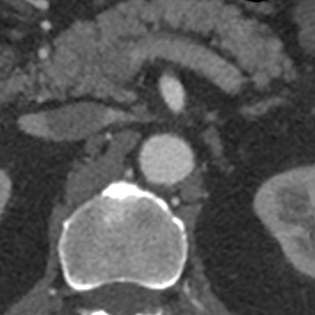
Transverse CT angiography image through the abdomen.
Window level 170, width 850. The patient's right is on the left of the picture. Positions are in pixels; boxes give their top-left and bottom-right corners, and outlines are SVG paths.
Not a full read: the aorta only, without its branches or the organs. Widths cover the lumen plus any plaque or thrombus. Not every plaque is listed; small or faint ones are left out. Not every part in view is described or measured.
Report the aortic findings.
Abdominal aorta x1=142 y1=137 x2=191 y2=182: single lumen, without aneurysm or stenosis. Contrast-filled lumen: near 320 HU.